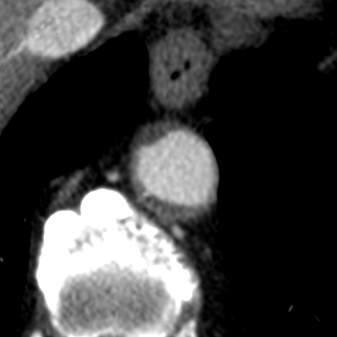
CT angiography of the aorta, axial slice.
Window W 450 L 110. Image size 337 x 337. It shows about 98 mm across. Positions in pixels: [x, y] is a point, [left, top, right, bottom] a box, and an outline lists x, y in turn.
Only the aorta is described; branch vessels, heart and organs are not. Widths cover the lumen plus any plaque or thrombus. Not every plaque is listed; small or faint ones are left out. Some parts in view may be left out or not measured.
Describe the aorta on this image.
[{"segment": "aorta", "location": "outline [169, 134, 192, 136, 209, 153, 211, 183, 201, 202, 174, 202, 143, 190, 139, 179, 141, 153]", "finding": "no aneurysm, dissection or stenosis", "size": "diameter about 21 mm"}]